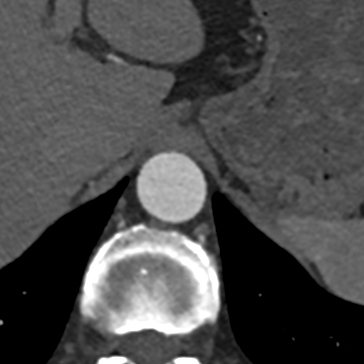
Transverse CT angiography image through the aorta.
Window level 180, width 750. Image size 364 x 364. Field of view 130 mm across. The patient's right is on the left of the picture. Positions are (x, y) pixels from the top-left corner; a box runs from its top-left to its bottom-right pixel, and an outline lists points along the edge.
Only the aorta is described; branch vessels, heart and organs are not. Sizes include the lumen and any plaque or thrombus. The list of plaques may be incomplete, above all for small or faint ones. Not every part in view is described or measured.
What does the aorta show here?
Aorta outline (161, 153) (178, 153) (189, 159) (201, 173) (205, 184) (201, 206) (182, 220) (165, 220) (153, 214) (138, 193) (138, 178) (142, 170): not aneurysmal, dissected or narrowed, 25 x 23 mm. Patent lumen: about 330 HU.